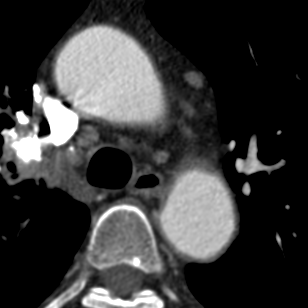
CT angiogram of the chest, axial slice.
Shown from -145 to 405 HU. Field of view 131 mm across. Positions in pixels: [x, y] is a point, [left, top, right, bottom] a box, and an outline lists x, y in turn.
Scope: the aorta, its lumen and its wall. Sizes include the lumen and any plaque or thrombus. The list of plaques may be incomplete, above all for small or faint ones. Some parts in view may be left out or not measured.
Aorta:
Ascending aorta outline [93, 26, 117, 29, 131, 37, 145, 52, 161, 84, 164, 101, 161, 116, 153, 122, 115, 122, 88, 116, 76, 110, 58, 89, 55, 80, 58, 54, 74, 35]: slightly wide (borderline), with no dissection or stenosis, about 38 mm wide, cut at a slant.
Descending aorta outline [193, 169, 216, 175, 227, 189, 232, 202, 233, 231, 224, 245, 210, 257, 193, 257, 179, 251, 167, 239, 160, 226, 160, 212, 176, 178]: mild dilatation, short axis about 31 mm (oblique cut).
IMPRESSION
Borderline calibre of the ascending aorta. Mild dilatation of the descending aorta.